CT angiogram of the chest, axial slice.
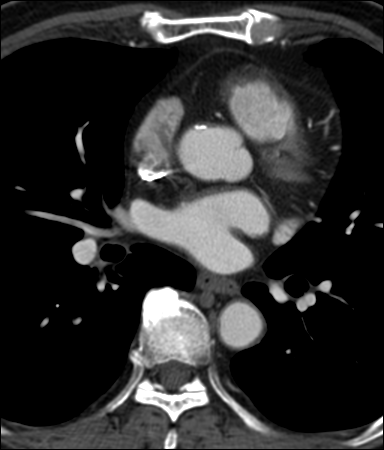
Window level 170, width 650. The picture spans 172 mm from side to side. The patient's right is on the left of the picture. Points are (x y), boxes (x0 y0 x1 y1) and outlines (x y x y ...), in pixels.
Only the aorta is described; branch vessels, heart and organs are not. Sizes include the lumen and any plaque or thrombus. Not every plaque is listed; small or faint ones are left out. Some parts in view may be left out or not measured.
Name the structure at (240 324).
Patent lumen of the descending aorta.
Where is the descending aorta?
Outline (234 303 247 305 260 320 257 335 244 345 228 344 221 334 222 315).
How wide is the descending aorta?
19 x 18 mm.
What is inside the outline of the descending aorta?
Patent lumen: near 290 HU.
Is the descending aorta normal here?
Single lumen, without aneurysm or stenosis.